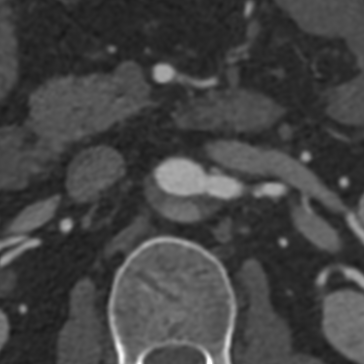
CT angiogram of the abdomen, axial slice.
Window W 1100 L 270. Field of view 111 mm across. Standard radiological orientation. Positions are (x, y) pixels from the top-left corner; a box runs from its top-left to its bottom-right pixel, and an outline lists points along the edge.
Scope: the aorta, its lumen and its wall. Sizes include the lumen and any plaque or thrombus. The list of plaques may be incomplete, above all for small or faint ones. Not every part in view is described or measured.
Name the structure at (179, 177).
True lumen of the abdominal aorta.
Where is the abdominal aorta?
(148, 157)-(220, 220).
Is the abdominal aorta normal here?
Dissection.
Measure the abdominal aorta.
22 x 19 mm.
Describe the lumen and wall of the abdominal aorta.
True lumen: (179, 177), along the anterior wall. False lumen: outline (173, 206) (186, 210) (192, 206) (198, 217) (179, 220) (167, 216) (166, 209), on the posterior side, near 200 HU. Non-calcified plaque or thrombus: outline (153, 178) (169, 195) (208, 195) (216, 197) (217, 204) (202, 217) (193, 205) (157, 209) (148, 195) (148, 182), on the posterior side, about 50 HU.